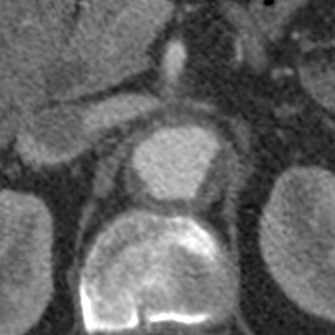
Axial CT angiogram image of the abdomen.
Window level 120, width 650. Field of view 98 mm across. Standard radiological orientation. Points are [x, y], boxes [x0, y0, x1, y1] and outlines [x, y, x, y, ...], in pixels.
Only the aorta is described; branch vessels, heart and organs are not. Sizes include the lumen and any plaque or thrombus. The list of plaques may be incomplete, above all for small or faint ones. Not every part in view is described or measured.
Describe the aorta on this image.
[{"segment": "abdominal aorta", "location": "[130, 117, 223, 210]", "finding": "mildly dilated", "size": "measuring 28 by 27 mm", "lumen": "[174, 161], near 240 HU", "non-calcified wall material": "[141, 184], on the right posterior side; [180, 122], on the anterior side; [212, 180], along the left posterior wall"}]